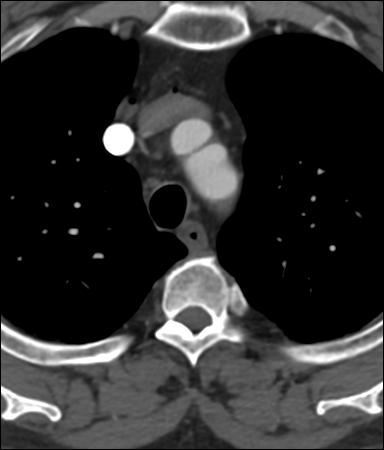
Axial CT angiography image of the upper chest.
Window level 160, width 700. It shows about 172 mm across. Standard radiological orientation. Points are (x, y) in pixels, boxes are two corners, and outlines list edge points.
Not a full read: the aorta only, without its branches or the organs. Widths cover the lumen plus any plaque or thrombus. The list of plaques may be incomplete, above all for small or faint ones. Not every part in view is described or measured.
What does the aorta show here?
Aortic arch (173, 120)-(234, 197): unremarkable, only partly in this plane.